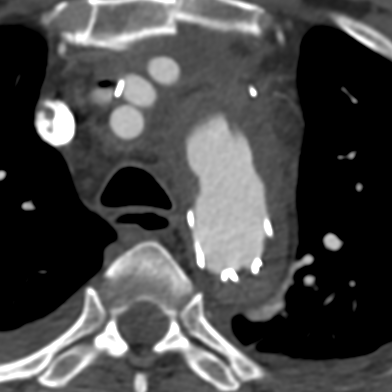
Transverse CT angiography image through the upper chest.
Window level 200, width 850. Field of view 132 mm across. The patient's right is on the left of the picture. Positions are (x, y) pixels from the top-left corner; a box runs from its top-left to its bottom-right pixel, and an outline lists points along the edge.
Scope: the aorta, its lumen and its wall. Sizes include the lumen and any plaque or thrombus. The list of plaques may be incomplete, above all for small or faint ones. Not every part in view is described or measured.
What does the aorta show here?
Aortic arch outline (208, 91) (232, 91) (266, 109) (282, 175) (286, 215) (284, 273) (266, 295) (250, 301) (233, 301) (217, 295) (187, 257) (183, 189) (169, 165) (171, 128) (181, 108): dissection, seen along its length, about 35 mm in width. True lumen: outline (216, 115) (224, 116) (230, 131) (238, 131) (246, 137) (254, 171) (264, 185) (267, 212) (258, 219) (264, 234) (260, 256) (249, 267) (230, 267) (220, 273) (204, 266) (201, 247) (196, 246) (191, 237) (199, 177) (189, 167) (185, 153) (185, 142) (191, 132). Non-calcified wall material: (247, 116). Bright stent struts ring the lumen.